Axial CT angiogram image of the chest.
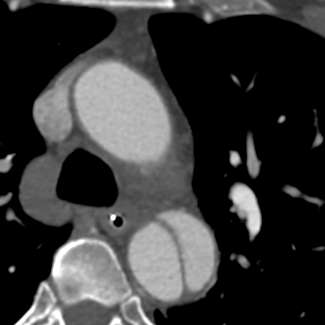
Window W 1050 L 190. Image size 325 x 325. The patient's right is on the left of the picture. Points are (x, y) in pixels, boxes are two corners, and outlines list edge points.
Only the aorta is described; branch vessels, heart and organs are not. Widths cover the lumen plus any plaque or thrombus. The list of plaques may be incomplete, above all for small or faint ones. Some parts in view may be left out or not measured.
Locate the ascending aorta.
Outline (106, 61) (121, 63) (146, 79) (165, 107) (169, 142) (163, 155) (146, 172) (136, 172) (128, 161) (104, 149) (83, 128) (78, 116) (74, 103) (74, 86) (78, 78) (88, 68).
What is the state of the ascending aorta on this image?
Single lumen, without aneurysm or stenosis.
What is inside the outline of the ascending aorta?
Patent lumen: about 410 HU.
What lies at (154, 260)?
True lumen of the descending aorta.
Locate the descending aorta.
Outline (162, 212) (185, 212) (202, 222) (213, 240) (213, 271) (209, 279) (199, 290) (187, 290) (176, 299) (153, 297) (143, 289) (129, 264) (129, 243) (134, 233) (153, 222).
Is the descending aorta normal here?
Dissection.
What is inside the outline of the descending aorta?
True lumen: (154, 260), on the right side. False lumen: outline (162, 212) (185, 212) (202, 222) (213, 240) (213, 271) (199, 290) (190, 290) (184, 282) (182, 250) (177, 244) (175, 229) (160, 217), along the left wall, about 380 HU.
The ascending aorta is spared here and on the rest of the scan: Stanford type B.